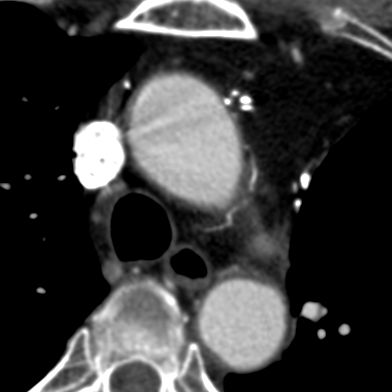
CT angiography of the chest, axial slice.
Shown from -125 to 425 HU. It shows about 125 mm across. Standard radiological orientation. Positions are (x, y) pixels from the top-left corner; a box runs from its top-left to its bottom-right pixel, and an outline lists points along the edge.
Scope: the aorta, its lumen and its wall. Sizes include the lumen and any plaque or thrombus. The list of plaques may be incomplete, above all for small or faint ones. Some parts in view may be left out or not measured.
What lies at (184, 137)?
Lumen of the ascending aorta.
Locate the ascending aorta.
(130, 77)-(238, 202).
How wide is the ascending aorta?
About 31 mm wide, cut at a slant.
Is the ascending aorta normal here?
Single lumen, without aneurysm or stenosis.
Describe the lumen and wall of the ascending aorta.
Lumen: near 280 HU.
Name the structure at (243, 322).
Lumen of the descending thoracic aorta.
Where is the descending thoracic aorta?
(200, 268)-(283, 365).
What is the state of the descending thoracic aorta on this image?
No aneurysm, dissection or stenosis.
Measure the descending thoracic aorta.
About 29 mm across.
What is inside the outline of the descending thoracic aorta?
Lumen: near 280 HU. Non-calcified wall material: outline (231, 268) (263, 272) (275, 287) (234, 279) (213, 288) (212, 283), on the anterior side.